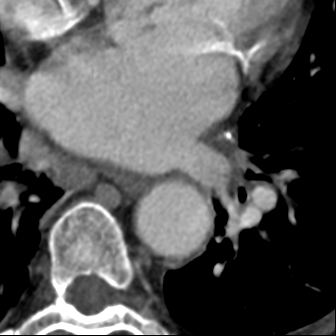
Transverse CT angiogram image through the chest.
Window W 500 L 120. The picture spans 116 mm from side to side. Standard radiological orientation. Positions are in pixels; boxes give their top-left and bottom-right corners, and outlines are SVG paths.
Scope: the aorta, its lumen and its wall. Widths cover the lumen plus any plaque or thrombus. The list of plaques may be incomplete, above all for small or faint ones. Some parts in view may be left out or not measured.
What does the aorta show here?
[{"segment": "descending thoracic aorta", "location": "outline M174 181L193 187L203 197L209 212V228L195 248L166 256L156 252L140 236L138 209L140 201L156 185Z", "finding": "single lumen, without aneurysm or stenosis", "size": "diameter about 25 mm"}]